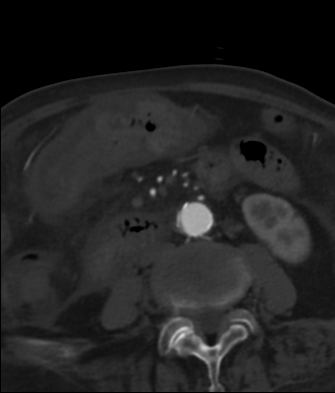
Transverse CT angiography image through the abdomen.
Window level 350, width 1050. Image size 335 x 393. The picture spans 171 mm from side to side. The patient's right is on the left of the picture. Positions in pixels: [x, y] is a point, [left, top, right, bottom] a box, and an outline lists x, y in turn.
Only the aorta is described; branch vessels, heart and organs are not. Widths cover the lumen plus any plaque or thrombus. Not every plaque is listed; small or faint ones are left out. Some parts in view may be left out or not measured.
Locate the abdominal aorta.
Outline [186, 203, 201, 203, 214, 215, 213, 226, 203, 235, 191, 237, 178, 227, 178, 212].
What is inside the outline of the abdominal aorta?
Patent lumen: outline [192, 203, 201, 203, 210, 212, 210, 222, 201, 235, 197, 233, 190, 235, 183, 229, 182, 215].
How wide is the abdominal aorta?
19 x 18 mm.
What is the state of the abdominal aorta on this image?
No aneurysm, dissection or stenosis.